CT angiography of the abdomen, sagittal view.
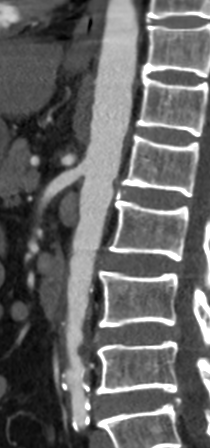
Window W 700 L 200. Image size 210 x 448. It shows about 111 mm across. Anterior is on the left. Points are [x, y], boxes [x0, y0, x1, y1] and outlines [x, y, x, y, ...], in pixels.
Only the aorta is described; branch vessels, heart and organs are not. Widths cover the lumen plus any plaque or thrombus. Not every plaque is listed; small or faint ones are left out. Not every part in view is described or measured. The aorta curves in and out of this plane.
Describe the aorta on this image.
Aorta from the descending thoracic part to the abdominal part outline [107, 0, 140, 0, 135, 74, 127, 142, 93, 260, 96, 302, 86, 319, 92, 396, 82, 406, 71, 406, 61, 388, 55, 321, 62, 317, 58, 297, 70, 276, 80, 220, 85, 178, 80, 166, 89, 144, 85, 129, 93, 117]: not aneurysmal, dissected or narrowed, up to about 20 mm wide on this picture. Non-calcified wall material: [62, 348]; [64, 305]; [83, 351]. Wall calcification: [64, 386]; [87, 388].